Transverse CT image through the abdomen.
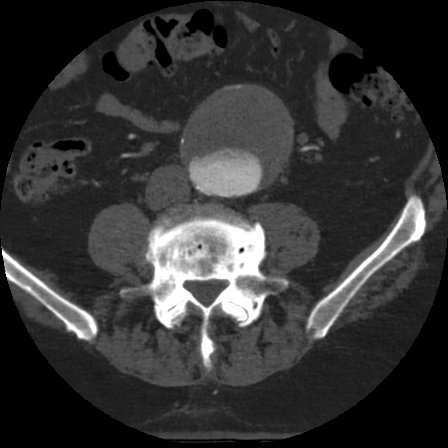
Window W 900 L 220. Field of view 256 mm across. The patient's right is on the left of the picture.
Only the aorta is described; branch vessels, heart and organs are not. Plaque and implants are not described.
Aortic parts shown: abdominal aorta.
This is an arterial-phase CT angiogram.